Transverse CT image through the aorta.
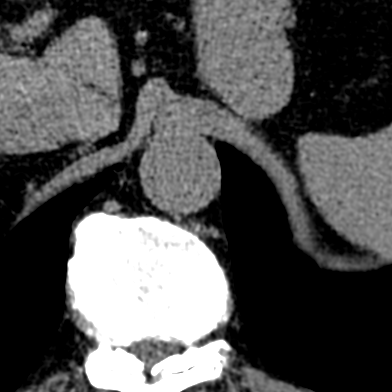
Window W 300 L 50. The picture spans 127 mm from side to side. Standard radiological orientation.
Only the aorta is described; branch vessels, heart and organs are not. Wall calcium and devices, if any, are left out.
This is an unenhanced scan. Attenuation in the aorta is near 50 HU.